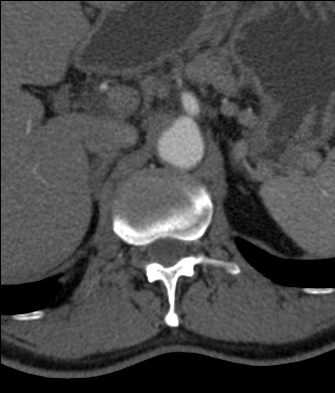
Transverse CT angiography image through the aorta.
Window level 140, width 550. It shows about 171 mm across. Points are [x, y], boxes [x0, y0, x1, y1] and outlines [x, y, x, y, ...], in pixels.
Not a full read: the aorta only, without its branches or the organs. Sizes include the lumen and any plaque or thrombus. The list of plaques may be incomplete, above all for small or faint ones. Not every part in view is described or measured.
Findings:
Aorta outline [177, 122, 193, 123, 201, 138, 202, 154, 187, 167, 181, 167, 164, 159, 159, 150, 159, 140, 162, 135]: single lumen, without aneurysm or stenosis, measuring 23 by 22 mm. Patent lumen: about 230 HU.
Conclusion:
No aneurysm, dissection or stenosis here.